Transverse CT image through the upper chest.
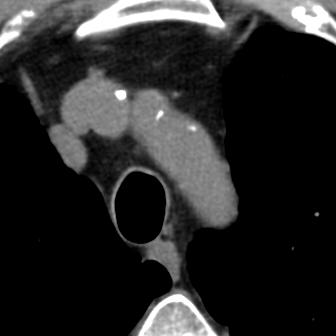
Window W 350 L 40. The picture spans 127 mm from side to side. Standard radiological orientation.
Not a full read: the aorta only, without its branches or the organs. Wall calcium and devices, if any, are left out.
Aortic parts shown: aortic arch.
IMPRESSION
No intravenous contrast. The aortic blood measures about 40 HU. No aortic aneurysm.